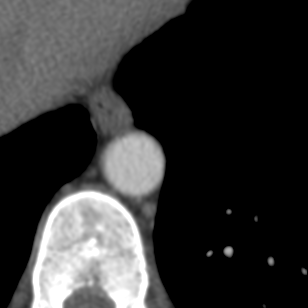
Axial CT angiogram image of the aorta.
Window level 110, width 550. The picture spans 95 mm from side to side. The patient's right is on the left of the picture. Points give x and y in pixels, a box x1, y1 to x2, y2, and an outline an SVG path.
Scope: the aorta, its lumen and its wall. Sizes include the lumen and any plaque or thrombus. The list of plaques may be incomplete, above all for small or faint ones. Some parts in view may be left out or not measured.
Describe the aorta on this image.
[{"segment": "aorta", "location": "outline M127 134L146 136L162 156L158 183L144 194L123 192L105 172V152L116 139Z", "finding": "normal", "size": "measuring 19 by 18 mm"}]